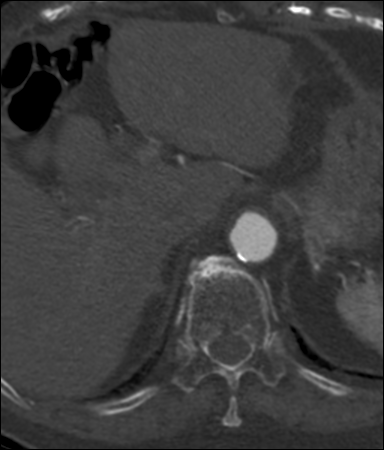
CT angiography of the aorta, axial slice.
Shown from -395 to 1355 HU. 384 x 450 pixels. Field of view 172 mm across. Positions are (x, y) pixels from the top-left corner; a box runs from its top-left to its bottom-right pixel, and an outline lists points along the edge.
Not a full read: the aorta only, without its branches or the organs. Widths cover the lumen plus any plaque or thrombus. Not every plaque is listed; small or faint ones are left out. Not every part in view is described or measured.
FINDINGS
Aorta (230, 206)-(276, 261): no aneurysm, dissection or stenosis, 26 x 21 mm. Contrast-filled lumen: about 720 HU.
IMPRESSION
No aneurysm, dissection or stenosis here.